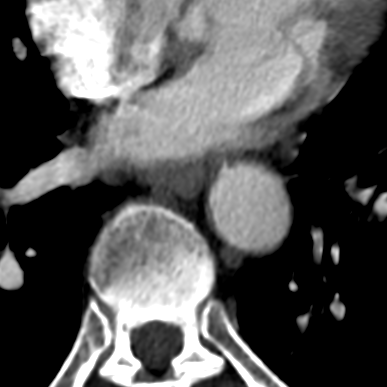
CT angiogram of the chest, axial slice.
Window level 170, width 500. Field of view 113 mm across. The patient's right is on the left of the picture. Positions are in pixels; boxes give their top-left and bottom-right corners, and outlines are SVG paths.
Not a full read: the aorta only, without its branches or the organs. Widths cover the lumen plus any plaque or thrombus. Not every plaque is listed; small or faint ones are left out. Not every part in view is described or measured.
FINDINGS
Descending aorta x1=205 y1=162 x2=294 y2=246: not aneurysmal, dissected or narrowed, measuring 27 by 25 mm. Contrast-filled lumen: near 240 HU.
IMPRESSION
No aneurysm, dissection or stenosis here.